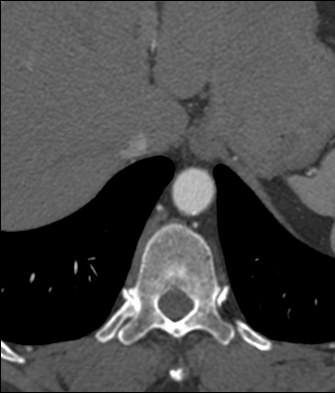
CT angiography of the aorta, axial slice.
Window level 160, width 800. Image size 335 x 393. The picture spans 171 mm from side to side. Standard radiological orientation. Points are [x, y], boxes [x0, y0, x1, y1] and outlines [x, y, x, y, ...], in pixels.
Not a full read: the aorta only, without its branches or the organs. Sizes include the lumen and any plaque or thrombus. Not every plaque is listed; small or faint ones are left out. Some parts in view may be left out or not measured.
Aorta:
Aorta outline [190, 169, 204, 172, 213, 185, 210, 201, 196, 213, 187, 213, 182, 210, 176, 204, 173, 195, 177, 178]: single lumen, without aneurysm or stenosis, 23 x 20 mm.
Summary:
No aneurysm, dissection or stenosis here.